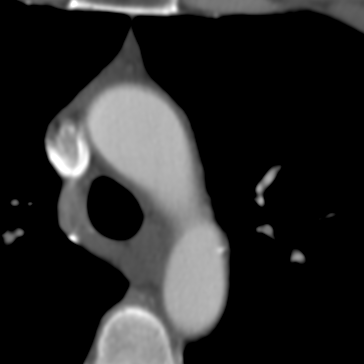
Transverse CT angiography image through the upper chest.
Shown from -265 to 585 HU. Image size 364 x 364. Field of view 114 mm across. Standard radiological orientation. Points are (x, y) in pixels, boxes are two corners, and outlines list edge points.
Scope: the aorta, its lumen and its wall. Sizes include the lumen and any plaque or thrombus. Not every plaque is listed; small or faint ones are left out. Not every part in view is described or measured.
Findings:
Aortic arch outline (118, 85) (150, 89) (174, 111) (189, 147) (197, 207) (214, 226) (221, 241) (223, 299) (210, 325) (195, 333) (186, 333) (178, 327) (164, 305) (166, 265) (179, 237) (179, 224) (145, 188) (113, 167) (90, 137) (92, 102) (103, 91): unremarkable, seen along its length, about 26 mm in width.
IMPRESSION
Normal aorta here.